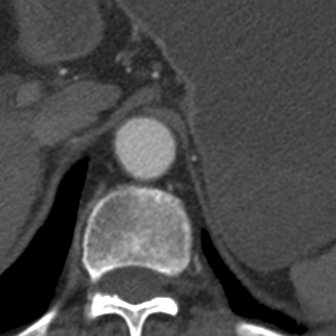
Axial CT angiogram image of the aorta.
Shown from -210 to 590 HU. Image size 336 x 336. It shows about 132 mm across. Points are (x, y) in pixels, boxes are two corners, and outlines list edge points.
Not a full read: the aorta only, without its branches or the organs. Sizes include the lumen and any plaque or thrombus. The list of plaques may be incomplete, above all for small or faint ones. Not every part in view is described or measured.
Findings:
Aorta outline (139, 115) (153, 115) (165, 120) (173, 128) (178, 140) (175, 163) (164, 175) (153, 180) (139, 180) (127, 175) (118, 166) (113, 154) (116, 132) (127, 120): not aneurysmal, dissected or narrowed, about 26 mm across. Lumen: outline (141, 118) (158, 122) (168, 130) (173, 140) (171, 160) (154, 177) (136, 177) (127, 170) (116, 151) (116, 137) (121, 127) (130, 120).
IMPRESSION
No aneurysm, dissection or stenosis here.